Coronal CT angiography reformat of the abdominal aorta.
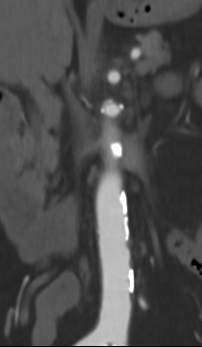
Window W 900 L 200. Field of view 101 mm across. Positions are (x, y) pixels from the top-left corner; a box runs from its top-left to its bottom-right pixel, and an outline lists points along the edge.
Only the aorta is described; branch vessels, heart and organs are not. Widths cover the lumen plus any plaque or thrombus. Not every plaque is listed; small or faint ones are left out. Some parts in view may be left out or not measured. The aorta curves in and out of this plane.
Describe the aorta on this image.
Abdominal aorta outline (104, 98) (124, 105) (113, 128) (123, 141) (115, 166) (123, 171) (134, 266) (126, 345) (108, 345) (97, 326) (103, 289) (94, 219) (107, 153) (90, 145) (107, 129) (99, 111): no aneurysm, dissection or stenosis, up to about 17 mm wide on this picture. Patent lumen: (116, 297), near 410 HU. Non-calcified plaque or thrombus: outline (99, 135) (103, 136) (105, 151) (101, 151) (97, 146) (99, 143) (96, 140); outline (103, 158) (108, 162) (108, 166) (101, 173) (99, 168); outline (102, 115) (115, 117) (117, 125) (113, 126) (107, 122) (105, 126) (102, 126) (100, 121). Calcified plaque: (117, 150); (123, 198); (131, 275).